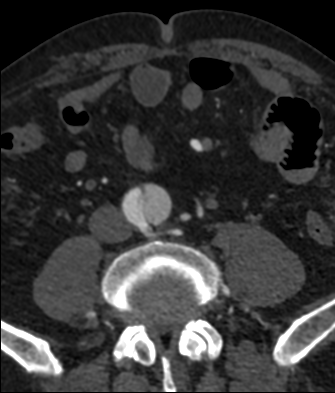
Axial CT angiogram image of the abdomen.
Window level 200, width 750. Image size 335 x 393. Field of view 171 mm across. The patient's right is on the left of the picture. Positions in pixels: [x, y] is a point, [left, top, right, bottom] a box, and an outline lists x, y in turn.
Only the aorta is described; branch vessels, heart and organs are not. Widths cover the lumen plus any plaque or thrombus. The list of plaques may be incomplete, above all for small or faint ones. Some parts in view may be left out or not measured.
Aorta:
Abdominal aorta outline [146, 186, 160, 187, 168, 197, 169, 209, 167, 215, 160, 222, 148, 227, 139, 227, 127, 219, 123, 211, 123, 201, 131, 190]: dissection, 25 x 21 mm. True lumen: outline [146, 186, 150, 187, 152, 196, 152, 218, 151, 220, 146, 219, 146, 227, 139, 227, 127, 219, 123, 211, 123, 201, 124, 197, 133, 189, 139, 189, 144, 195], along the right wall. False lumen: outline [152, 186, 160, 187, 169, 200, 167, 215, 156, 224, 152, 222, 155, 219], along the left wall, near 230 HU.
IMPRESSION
Dissection of the abdominal aorta.